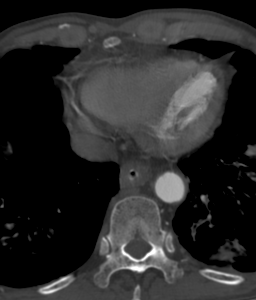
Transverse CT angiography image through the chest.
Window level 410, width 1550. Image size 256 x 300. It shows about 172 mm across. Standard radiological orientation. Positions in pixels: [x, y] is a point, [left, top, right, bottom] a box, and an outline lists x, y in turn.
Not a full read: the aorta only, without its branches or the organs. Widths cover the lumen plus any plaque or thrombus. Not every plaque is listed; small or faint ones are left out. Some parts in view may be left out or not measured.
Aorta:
Descending aorta outline [165, 172, 173, 172, 178, 175, 183, 182, 184, 193, 182, 198, 178, 201, 166, 202, 155, 192, 155, 182]: single lumen, without aneurysm or stenosis, 21 x 20 mm. Lumen: near 660 HU.
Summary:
No aneurysm, dissection or stenosis here.